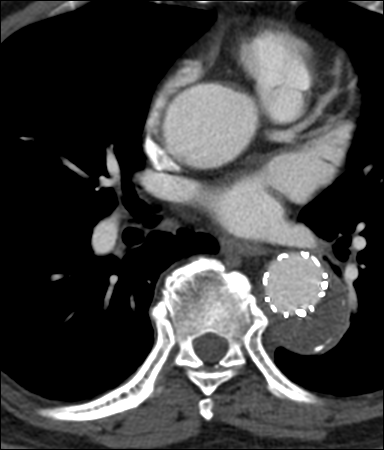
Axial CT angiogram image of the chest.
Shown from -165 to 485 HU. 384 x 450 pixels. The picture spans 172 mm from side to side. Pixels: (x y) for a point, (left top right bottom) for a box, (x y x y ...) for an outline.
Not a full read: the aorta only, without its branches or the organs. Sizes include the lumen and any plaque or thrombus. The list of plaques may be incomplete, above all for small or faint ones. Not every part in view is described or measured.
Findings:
Descending thoracic aorta (263 252 348 351): dissected segment, measuring 46 by 37 mm. True lumen: outline (291 252 298 253 321 266 321 279 317 282 320 285 317 302 311 303 308 307 296 305 294 314 288 311 278 312 276 306 270 304 270 297 264 290 269 283 269 265 274 260 283 260), on the right anterior side, about 280 HU. Non-calcified wall material: outline (323 266 348 292 348 303 342 304 348 308 347 326 338 339 330 338 312 351 301 351 279 339 263 303 284 318 293 315 297 321 307 318 306 311 315 309 329 286), on the left posterior side. Bright stent struts ring the lumen.
Impression:
Dissection of the descending thoracic aorta.